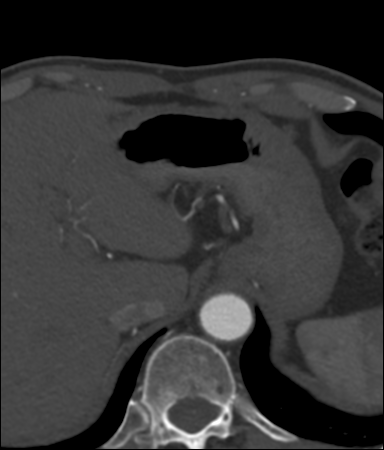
Transverse CT angiography image through the aorta.
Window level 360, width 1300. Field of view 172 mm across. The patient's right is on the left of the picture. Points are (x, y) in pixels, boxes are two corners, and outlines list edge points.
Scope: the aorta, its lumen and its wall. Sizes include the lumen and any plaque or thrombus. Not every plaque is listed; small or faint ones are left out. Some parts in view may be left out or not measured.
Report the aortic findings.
Aorta: outline (218, 294) (234, 294) (240, 297) (251, 312) (249, 328) (235, 339) (213, 338) (201, 324) (200, 312) (203, 304)
- finding: single lumen, without aneurysm or stenosis
- size: measuring 24 by 20 mm